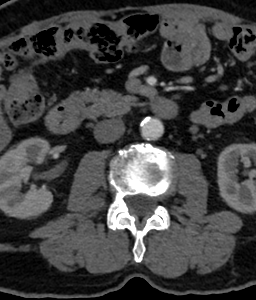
CT angiography of the abdomen, axial slice.
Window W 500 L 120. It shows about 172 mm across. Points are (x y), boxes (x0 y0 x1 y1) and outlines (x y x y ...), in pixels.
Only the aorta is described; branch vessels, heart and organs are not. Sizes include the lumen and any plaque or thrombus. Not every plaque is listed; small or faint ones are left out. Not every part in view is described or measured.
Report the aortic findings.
[{"segment": "abdominal aorta", "location": "(137 117 165 140)", "finding": "no aneurysm, dissection or stenosis", "size": "19 x 16 mm", "patent lumen": "outline (150 119 157 120 162 127 162 130 154 137 149 135 145 136 142 130 144 124), about 200 HU", "non-calcified wall material": "(139 132), on the right side", "calcified plaque": "(146 119), along the right anterior wall"}]